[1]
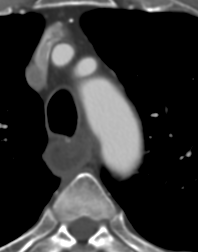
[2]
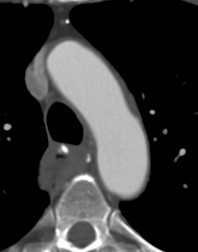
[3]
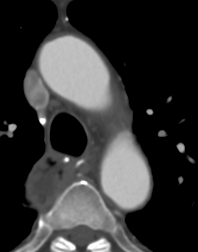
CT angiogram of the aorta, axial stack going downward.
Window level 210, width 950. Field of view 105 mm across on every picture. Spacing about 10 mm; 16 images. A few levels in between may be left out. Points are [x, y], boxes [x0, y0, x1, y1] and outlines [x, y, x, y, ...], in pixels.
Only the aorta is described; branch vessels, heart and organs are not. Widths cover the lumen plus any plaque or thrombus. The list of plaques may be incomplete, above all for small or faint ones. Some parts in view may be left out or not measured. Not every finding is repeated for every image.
Image 3. Ascending aorta outline [66, 35, 82, 40, 90, 46, 107, 70, 109, 102, 101, 109, 90, 109, 62, 96, 47, 84, 40, 72, 39, 56, 43, 47, 48, 42]: single lumen, without aneurysm or stenosis, about 30 mm wide, cut at a slant. Descending thoracic aorta outline [120, 135, 126, 135, 130, 139, 144, 161, 149, 176, 149, 188, 146, 197, 132, 208, 118, 205, 105, 193, 101, 184, 103, 159, 112, 143]: not aneurysmal, dissected or narrowed, about 25 mm wide, cut at a slant.
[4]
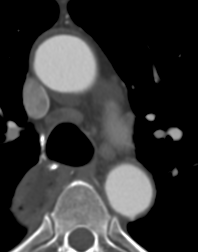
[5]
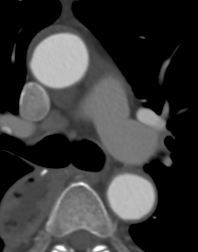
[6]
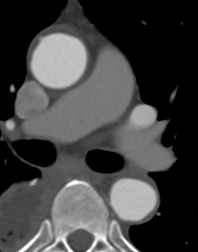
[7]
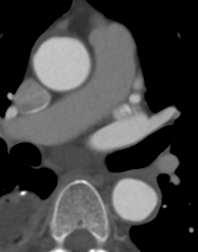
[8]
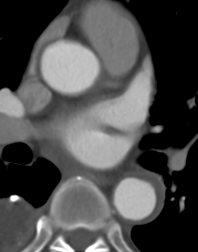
Image 6. Ascending aorta outline [51, 34, 66, 34, 74, 37, 85, 48, 85, 67, 78, 79, 67, 86, 47, 86, 41, 83, 32, 71, 33, 52, 40, 41]: no aneurysm, dissection or stenosis, about 30 mm across. Descending thoracic aorta outline [121, 179, 139, 180, 154, 190, 154, 207, 144, 217, 123, 219, 113, 209, 111, 190]: no aneurysm, dissection or stenosis, measuring 25 by 22 mm.
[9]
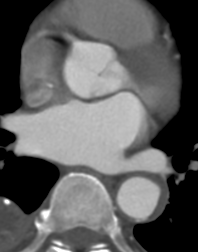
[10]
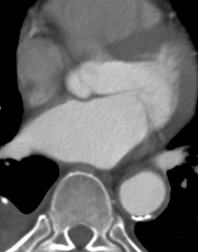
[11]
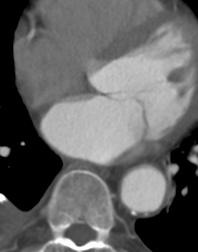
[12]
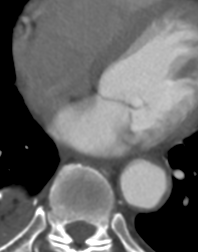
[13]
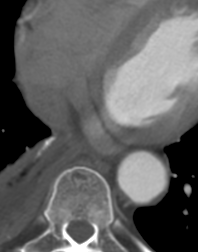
Image 13. Descending thoracic aorta outline [134, 152, 147, 152, 154, 156, 165, 170, 163, 189, 146, 202, 135, 202, 118, 184, 118, 169, 122, 161]: no aneurysm, dissection or stenosis, measuring 27 by 25 mm.
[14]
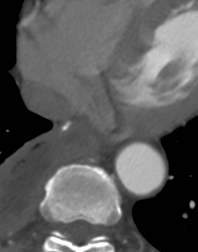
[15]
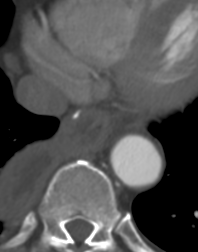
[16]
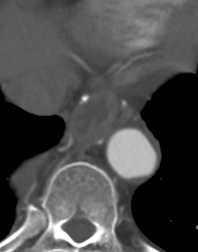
Image 16. Aorta outline [124, 129, 138, 130, 153, 149, 155, 163, 148, 174, 123, 177, 108, 160, 107, 146, 111, 137, 117, 131]: no aneurysm, dissection or stenosis, measuring 28 by 24 mm.
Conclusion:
No aneurysm, dissection or stenosis on these images.